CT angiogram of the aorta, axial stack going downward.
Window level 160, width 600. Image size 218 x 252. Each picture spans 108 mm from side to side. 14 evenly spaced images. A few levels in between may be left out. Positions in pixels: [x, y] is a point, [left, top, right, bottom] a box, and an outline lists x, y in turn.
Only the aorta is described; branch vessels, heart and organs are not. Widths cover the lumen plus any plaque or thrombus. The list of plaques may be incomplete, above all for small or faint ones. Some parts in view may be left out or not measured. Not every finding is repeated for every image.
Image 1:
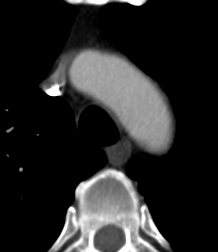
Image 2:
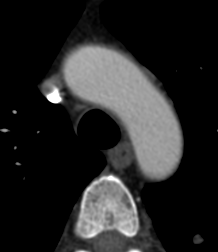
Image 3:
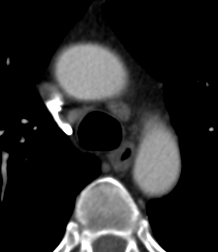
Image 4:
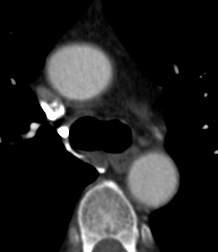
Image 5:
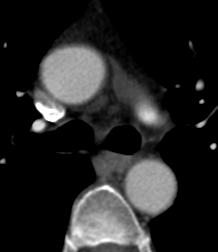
Image 2. Aortic arch outline [86, 46, 104, 47, 121, 54, 145, 76, 170, 107, 179, 130, 179, 155, 171, 170, 164, 175, 154, 176, 144, 171, 135, 153, 129, 130, 114, 110, 76, 94, 65, 80, 66, 60, 74, 52]: normal, cut lengthwise, about 26 mm wide.
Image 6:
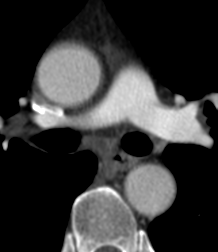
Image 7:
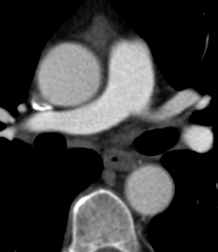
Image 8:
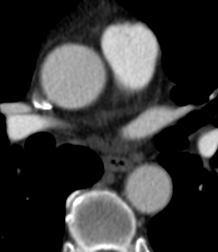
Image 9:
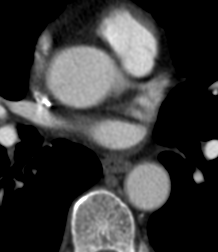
Image 8. Ascending aorta [42, 45, 103, 107]: no aneurysm, dissection or stenosis, about 31 mm across. Descending thoracic aorta [127, 167, 170, 212]: normal, about 22 mm across.
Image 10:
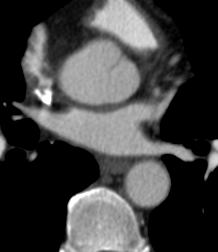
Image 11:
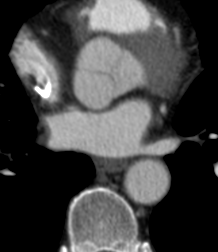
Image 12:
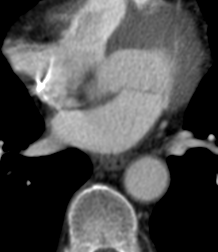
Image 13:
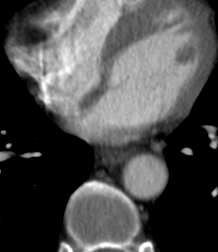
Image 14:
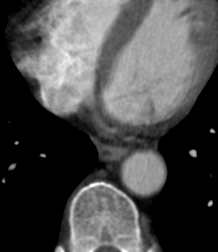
Image 10. Proximal ascending aorta [61, 41, 139, 103]: not aneurysmal, dissected or narrowed, short axis about 31 mm (oblique cut). Descending thoracic aorta [127, 163, 167, 205]: normal, diameter about 21 mm.
Conclusion:
No aneurysm, dissection or stenosis on these images.